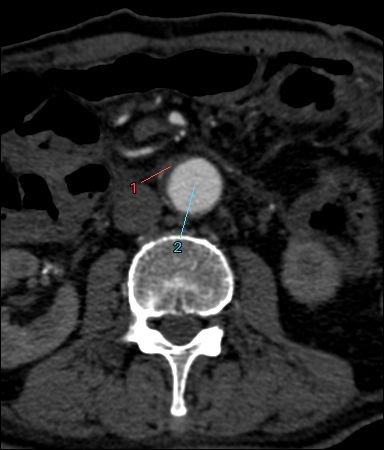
Axial CT angiogram image of the abdomen.
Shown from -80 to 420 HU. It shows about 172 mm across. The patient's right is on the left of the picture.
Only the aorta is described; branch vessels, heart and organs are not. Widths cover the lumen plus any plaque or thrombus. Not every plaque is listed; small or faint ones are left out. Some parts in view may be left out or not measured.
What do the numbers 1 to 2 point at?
1. Non-calcified plaque or thrombus in the abdominal aorta.
2. Lumen of the abdominal aorta.
Mild dilatation of the abdominal aorta. Atherosclerosis, with non-calcified plaque or thrombus.